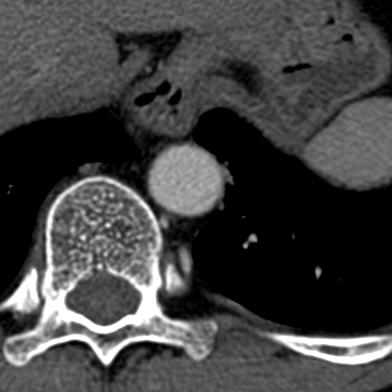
CT angiography of the aorta, axial slice.
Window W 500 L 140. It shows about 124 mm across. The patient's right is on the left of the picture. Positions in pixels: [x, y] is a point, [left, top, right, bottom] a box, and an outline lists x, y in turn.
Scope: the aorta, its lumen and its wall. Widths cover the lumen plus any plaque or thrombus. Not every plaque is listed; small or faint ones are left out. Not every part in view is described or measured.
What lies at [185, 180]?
Contrast-filled lumen of the aorta.
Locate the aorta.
[150, 146, 219, 213].
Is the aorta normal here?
No aneurysm, dissection or stenosis.
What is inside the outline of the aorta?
Contrast-filled lumen: near 200 HU.
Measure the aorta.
23 x 22 mm.